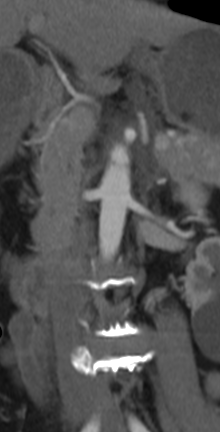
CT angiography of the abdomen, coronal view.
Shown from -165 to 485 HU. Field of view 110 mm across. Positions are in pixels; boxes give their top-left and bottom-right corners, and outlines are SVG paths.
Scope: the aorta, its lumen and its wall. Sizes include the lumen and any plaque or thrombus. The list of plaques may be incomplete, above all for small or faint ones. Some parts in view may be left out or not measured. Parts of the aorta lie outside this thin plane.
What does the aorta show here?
Abdominal aorta outline M115 147H124L127 157L130 202L124 210L118 245L113 254L104 256L100 238V216L103 204V199L100 198V186L111 163V152Z: no aneurysm, dissection or stenosis, greatest width here about 14 mm.